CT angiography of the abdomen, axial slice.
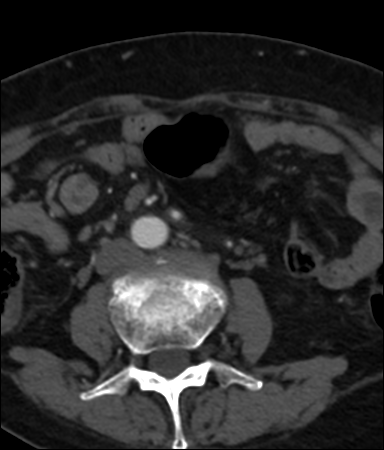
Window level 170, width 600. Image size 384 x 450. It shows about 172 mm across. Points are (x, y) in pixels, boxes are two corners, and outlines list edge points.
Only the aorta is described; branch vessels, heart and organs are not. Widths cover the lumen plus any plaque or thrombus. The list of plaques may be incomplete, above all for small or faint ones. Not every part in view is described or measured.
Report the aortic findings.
Abdominal aorta: (132, 218)-(167, 246)
- finding: no aneurysm, dissection or stenosis
- size: short axis about 13 mm (oblique cut)